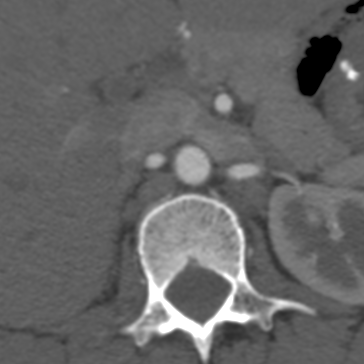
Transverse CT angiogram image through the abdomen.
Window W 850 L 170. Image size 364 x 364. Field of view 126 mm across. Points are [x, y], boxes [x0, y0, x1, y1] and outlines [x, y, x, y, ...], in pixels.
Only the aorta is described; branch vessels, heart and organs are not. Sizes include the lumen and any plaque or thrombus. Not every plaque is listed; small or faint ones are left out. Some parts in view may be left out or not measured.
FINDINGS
Abdominal aorta [176, 146, 208, 183]: unremarkable, measuring 13 by 11 mm.
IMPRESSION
Normal aorta here.